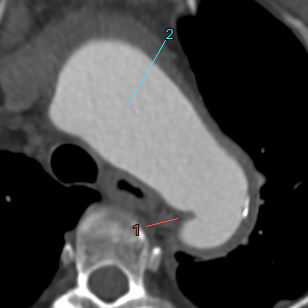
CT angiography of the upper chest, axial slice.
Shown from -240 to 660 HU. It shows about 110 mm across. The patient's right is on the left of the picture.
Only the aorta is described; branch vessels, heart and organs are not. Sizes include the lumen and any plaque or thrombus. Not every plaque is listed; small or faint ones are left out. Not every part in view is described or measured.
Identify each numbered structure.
1. Non-calcified wall material in the aortic arch.
2. Lumen of the aortic arch.
Mild dilatation of the aortic arch. Atherosclerosis, with non-calcified plaque or thrombus.